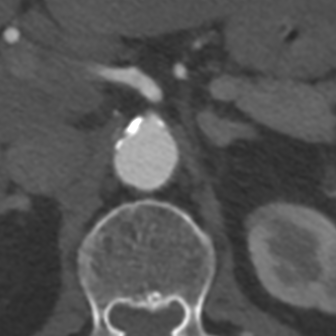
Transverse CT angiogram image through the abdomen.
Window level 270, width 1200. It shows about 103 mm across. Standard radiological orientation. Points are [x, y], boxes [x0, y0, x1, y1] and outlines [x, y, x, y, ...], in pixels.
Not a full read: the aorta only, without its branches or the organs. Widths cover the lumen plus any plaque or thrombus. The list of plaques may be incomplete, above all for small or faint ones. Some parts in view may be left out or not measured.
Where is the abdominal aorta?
[116, 115, 176, 188].
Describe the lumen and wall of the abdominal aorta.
Contrast-filled lumen: near 470 HU. Calcified plaque: [134, 124], along the right anterior wall; [160, 123], on the anterior side.
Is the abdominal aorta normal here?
Not aneurysmal, dissected or narrowed.
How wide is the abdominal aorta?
23 x 19 mm.